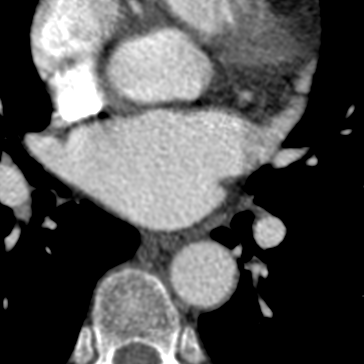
CT angiography of the chest, axial slice.
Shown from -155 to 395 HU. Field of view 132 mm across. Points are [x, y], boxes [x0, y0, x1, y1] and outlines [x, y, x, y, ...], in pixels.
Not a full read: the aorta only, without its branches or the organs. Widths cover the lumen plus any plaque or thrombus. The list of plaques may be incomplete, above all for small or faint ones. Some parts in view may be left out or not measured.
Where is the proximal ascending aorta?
[108, 29, 205, 102].
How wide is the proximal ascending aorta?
Short axis about 26 mm (oblique cut).
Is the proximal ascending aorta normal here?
Normal.
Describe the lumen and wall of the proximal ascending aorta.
Patent lumen: near 280 HU.
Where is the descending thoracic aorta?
[171, 243, 234, 304].
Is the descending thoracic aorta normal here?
Unremarkable.
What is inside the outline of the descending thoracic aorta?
Patent lumen: about 240 HU.
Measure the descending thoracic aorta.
Measuring 24 by 23 mm.